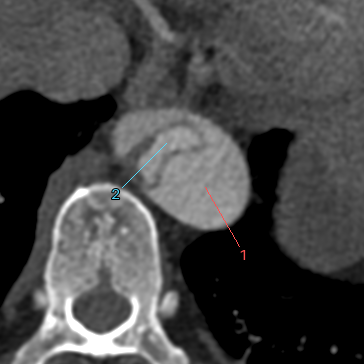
Axial CT angiogram image of the chest.
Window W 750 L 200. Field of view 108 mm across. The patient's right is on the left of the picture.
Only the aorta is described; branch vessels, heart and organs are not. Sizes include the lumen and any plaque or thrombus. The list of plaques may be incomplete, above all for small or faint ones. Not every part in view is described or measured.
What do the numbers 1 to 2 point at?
1. False lumen of the descending thoracic aorta.
2. True lumen of the descending thoracic aorta.
Dissection of the descending thoracic aorta.